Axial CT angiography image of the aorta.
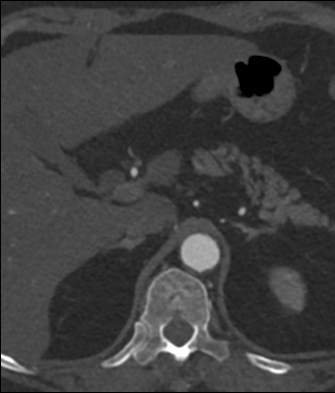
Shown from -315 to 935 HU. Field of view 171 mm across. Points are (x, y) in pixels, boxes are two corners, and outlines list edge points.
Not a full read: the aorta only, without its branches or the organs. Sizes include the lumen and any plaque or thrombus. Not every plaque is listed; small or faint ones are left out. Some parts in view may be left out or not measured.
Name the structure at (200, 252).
Lumen of the aorta.
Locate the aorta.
(181, 233)-(219, 274).
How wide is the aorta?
About 20 mm across.
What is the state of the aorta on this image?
Not aneurysmal, dissected or narrowed.
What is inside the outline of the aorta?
Lumen: near 500 HU.